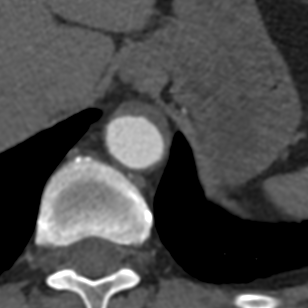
CT angiogram of the chest, axial slice.
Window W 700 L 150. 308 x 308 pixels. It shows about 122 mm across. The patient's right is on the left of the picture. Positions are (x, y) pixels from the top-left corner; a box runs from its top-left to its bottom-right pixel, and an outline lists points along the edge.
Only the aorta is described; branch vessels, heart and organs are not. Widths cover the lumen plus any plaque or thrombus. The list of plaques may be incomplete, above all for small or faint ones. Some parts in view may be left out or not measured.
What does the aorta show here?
[{"segment": "descending thoracic aorta", "location": "(107, 103)-(167, 168)", "finding": "non-enhancing wall thickening beside the lumen", "size": "27 x 24 mm", "patent lumen": "outline (121, 116) (142, 116) (157, 129) (162, 137) (162, 154) (152, 164) (144, 168) (131, 168) (109, 151) (107, 125), on the right posterior side, 70% of the cross-section, about 320 HU", "wall thickening": "outline (123, 103) (150, 103) (165, 117) (167, 151) (163, 151) (163, 137) (158, 129) (142, 115) (109, 118), on the left anterior side, about 40 HU"}]